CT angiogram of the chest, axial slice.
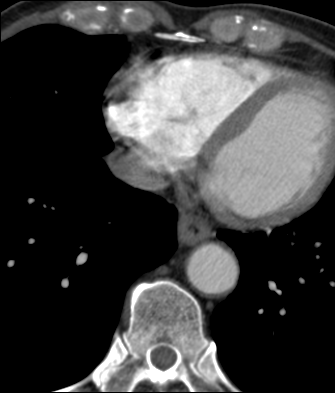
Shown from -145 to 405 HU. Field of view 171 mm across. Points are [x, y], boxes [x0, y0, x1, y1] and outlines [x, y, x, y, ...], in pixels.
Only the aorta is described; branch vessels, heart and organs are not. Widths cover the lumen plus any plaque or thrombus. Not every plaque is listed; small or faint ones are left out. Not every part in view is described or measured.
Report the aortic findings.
[{"segment": "descending aorta", "location": "outline [207, 245, 217, 246, 226, 252, 236, 267, 232, 285, 222, 291, 203, 291, 190, 279, 191, 257, 200, 248]", "finding": "not aneurysmal, dissected or narrowed", "size": "25 x 23 mm", "patent lumen": "near 220 HU"}]